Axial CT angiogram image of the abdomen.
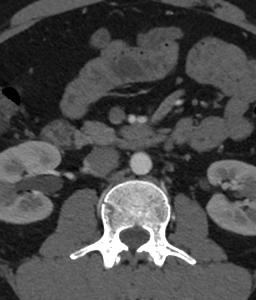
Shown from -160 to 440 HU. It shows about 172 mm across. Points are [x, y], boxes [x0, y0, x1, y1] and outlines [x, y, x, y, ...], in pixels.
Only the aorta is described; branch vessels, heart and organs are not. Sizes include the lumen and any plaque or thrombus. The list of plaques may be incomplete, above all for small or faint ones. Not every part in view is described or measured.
Findings:
Abdominal aorta outline [136, 154, 144, 154, 150, 161, 150, 167, 144, 173, 137, 173, 133, 170, 131, 160]: normal, measuring 14 by 13 mm.
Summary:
Normal aorta here.